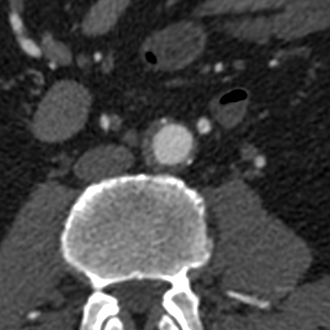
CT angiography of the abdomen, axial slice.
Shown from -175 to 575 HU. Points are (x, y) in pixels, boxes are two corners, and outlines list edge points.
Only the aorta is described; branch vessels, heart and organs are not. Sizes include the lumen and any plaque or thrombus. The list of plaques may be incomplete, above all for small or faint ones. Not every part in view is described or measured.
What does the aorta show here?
Abdominal aorta: outline (163, 117) (182, 122) (189, 129) (191, 153) (186, 165) (158, 167) (144, 153) (146, 130)
- finding: no aneurysm, dissection or stenosis
- patent lumen: (172, 144)
- non-calcified plaque or thrombus: (153, 131), on the right side, about 70 HU